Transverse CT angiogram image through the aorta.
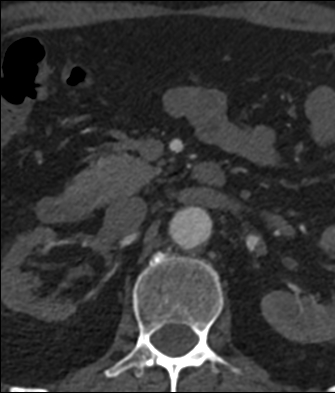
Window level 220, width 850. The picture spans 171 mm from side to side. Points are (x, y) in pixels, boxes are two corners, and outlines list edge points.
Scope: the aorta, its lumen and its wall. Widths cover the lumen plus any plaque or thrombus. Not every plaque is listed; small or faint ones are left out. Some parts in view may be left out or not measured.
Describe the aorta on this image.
Aorta: (170, 208)-(210, 247)
- finding: not aneurysmal, dissected or narrowed
- size: measuring 21 by 19 mm
- patent lumen: about 260 HU